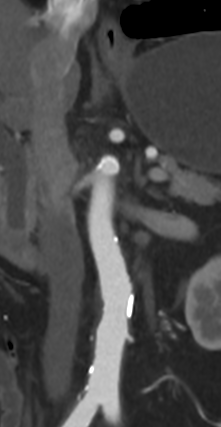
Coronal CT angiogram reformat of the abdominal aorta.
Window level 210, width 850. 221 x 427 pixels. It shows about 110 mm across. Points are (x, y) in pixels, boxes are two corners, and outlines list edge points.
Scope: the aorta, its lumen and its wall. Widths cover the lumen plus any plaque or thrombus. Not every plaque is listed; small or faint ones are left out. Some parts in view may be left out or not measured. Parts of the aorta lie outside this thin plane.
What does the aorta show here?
Abdominal aorta outline (106, 154) (118, 161) (114, 172) (106, 176) (108, 220) (129, 273) (134, 304) (124, 321) (128, 324) (118, 364) (117, 404) (78, 404) (96, 358) (92, 330) (105, 311) (87, 211) (100, 175) (95, 166): not aneurysmal, dissected or narrowed, up to about 15 mm wide on this picture. Calcified plaque: (91, 369); (115, 239); (129, 310).